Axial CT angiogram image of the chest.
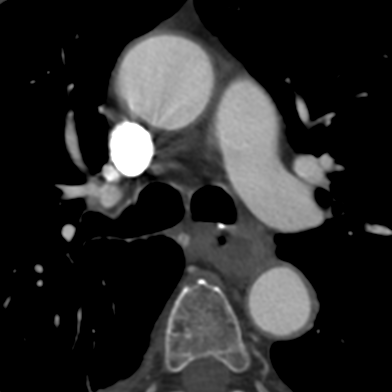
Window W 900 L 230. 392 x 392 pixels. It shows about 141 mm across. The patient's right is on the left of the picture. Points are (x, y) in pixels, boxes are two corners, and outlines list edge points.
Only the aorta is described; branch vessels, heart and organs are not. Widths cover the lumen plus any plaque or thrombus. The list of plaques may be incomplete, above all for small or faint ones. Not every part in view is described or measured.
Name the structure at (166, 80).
Patent lumen of the ascending aorta.
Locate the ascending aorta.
Outline (158, 33) (171, 33) (196, 43) (209, 56) (214, 74) (212, 94) (205, 108) (189, 124) (177, 129) (151, 126) (131, 114) (116, 92) (116, 77) (126, 52) (142, 39).
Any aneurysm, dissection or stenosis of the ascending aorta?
Borderline in width, below aneurysm size; no dissection or stenosis.
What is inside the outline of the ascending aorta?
Patent lumen: near 390 HU.
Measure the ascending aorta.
About 35 mm across.
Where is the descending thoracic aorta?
Outline (273, 267) (289, 267) (295, 271) (310, 298) (310, 315) (306, 323) (289, 335) (264, 331) (249, 312) (251, 287) (263, 272).
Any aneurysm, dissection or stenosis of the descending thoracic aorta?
Not aneurysmal, dissected or narrowed.
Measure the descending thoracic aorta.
25 x 22 mm.
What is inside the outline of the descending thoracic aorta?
Patent lumen: about 370 HU.